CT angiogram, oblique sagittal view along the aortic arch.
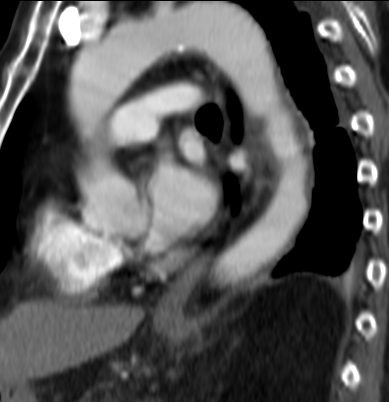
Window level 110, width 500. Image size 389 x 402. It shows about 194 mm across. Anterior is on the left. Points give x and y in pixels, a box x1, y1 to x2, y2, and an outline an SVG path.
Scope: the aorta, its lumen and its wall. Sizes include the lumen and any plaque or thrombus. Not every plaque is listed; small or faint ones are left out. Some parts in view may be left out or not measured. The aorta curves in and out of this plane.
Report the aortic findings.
Proximal ascending aorta: outline M100 161L107 170L132 185L137 209H85L88 199L83 183L85 181L89 183L94 178L96 163Z
- finding: no aneurysm, dissection or stenosis
- size: only partly in this plane
Aorta from the ascending part to the descending thoracic part: x1=72 y1=2 x2=304 y2=279
- finding: not aneurysmal, dissected or narrowed
- size: up to about 28 mm wide on this picture